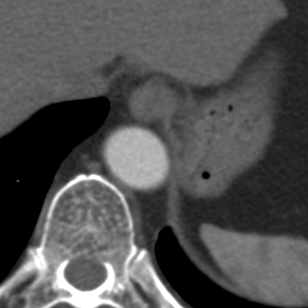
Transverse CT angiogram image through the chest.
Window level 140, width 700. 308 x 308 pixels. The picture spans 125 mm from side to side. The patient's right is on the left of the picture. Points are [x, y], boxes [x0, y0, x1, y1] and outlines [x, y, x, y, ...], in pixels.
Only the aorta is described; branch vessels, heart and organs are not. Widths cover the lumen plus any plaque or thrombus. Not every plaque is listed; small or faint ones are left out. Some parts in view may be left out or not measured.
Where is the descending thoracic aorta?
[107, 129, 165, 186].
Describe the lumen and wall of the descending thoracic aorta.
Contrast-filled lumen: about 280 HU.
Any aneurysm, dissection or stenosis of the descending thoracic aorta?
Single lumen, without aneurysm or stenosis.
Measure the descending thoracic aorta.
26 x 21 mm.